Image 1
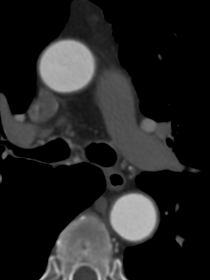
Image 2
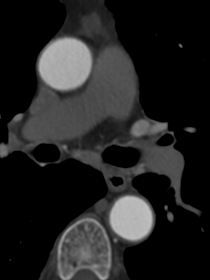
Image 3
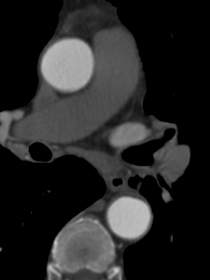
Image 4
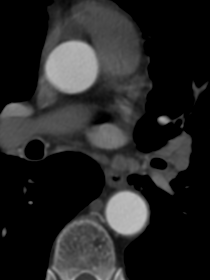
Axial CT angiogram series of the aorta from top to bottom.
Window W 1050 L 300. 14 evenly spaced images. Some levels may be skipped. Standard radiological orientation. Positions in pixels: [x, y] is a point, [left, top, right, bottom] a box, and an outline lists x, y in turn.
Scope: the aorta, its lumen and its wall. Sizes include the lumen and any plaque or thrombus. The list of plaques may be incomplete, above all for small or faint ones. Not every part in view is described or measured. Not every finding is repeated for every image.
Image 3. Descending thoracic aorta [108, 197, 149, 236]: no aneurysm, dissection or stenosis.
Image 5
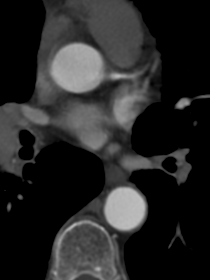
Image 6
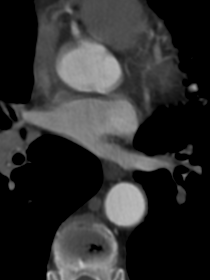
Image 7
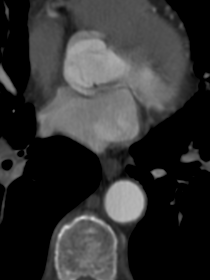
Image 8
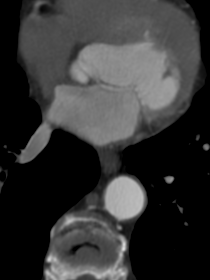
Image 5. Descending thoracic aorta [106, 189, 144, 228]: single lumen, without aneurysm or stenosis.
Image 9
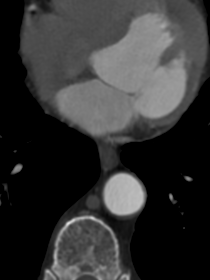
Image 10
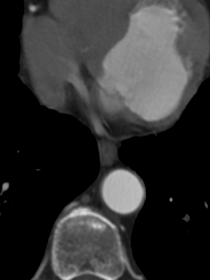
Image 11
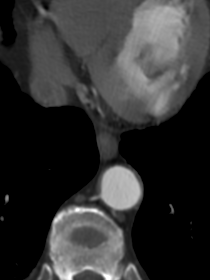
Image 9. Descending thoracic aorta [105, 174, 142, 213]: not aneurysmal, dissected or narrowed.
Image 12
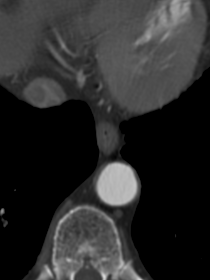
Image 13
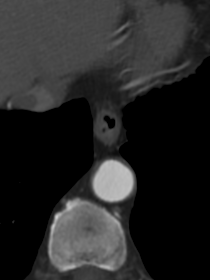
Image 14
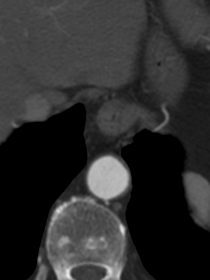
Image 13. Descending thoracic aorta [95, 162, 132, 199]: no aneurysm, dissection or stenosis.
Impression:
In the parts described, no aneurysm, dissection or stenosis on these images.